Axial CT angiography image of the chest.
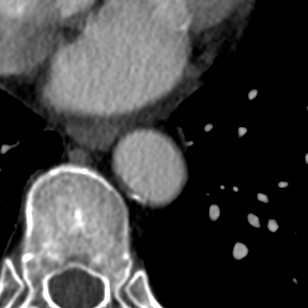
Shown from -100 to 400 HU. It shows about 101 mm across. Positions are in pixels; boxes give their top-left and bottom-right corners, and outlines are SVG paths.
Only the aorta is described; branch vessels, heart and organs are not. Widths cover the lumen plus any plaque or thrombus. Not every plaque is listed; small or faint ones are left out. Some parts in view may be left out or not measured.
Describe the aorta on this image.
Descending thoracic aorta: x1=117 y1=133 x2=179 y2=199
- finding: not aneurysmal, dissected or narrowed
- size: about 19 mm wide, cut at a slant
- lumen: about 200 HU
- calcified plaque: (x=136, y=196), along the posterior wall